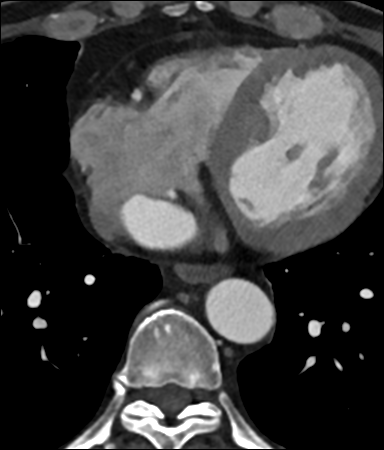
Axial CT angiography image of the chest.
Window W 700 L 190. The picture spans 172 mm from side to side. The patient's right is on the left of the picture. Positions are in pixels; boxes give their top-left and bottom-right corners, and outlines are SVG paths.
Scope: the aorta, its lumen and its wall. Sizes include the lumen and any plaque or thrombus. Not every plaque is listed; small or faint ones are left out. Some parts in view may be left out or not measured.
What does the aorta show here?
Descending aorta x1=207 y1=281 x2=270 y2=341: single lumen, without aneurysm or stenosis, measuring 30 by 26 mm. Lumen: about 330 HU.